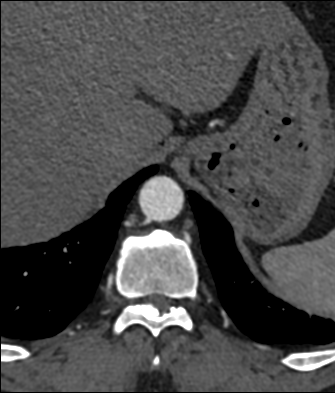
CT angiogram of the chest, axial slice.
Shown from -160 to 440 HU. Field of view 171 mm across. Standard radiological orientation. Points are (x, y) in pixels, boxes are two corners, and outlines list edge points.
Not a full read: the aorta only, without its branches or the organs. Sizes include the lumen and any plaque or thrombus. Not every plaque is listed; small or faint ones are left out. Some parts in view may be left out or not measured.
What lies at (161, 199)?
Lumen of the descending thoracic aorta.
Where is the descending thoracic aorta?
(140, 177)-(181, 219).
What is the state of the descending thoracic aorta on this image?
Unremarkable.
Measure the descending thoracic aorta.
Diameter about 22 mm.
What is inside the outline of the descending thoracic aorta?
Lumen: near 270 HU.